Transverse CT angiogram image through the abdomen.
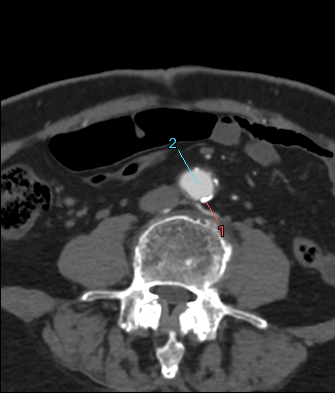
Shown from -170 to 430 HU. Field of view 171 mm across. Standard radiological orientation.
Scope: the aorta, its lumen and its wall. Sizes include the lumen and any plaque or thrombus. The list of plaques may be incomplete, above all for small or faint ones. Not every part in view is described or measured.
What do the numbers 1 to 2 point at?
1. Calcified plaque in the abdominal aorta.
2. Patent lumen of the abdominal aorta.
No aneurysm, dissection or stenosis here. Aortic wall calcification.